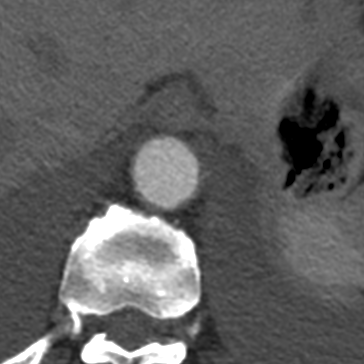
Transverse CT angiography image through the aorta.
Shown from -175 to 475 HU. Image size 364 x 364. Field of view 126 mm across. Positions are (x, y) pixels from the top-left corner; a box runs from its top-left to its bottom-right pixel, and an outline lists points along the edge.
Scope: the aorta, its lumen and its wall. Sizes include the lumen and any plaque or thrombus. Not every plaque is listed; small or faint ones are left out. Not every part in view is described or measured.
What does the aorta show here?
Aorta (132, 139)-(195, 205): single lumen, without aneurysm or stenosis, 23 x 22 mm. Lumen: near 240 HU.